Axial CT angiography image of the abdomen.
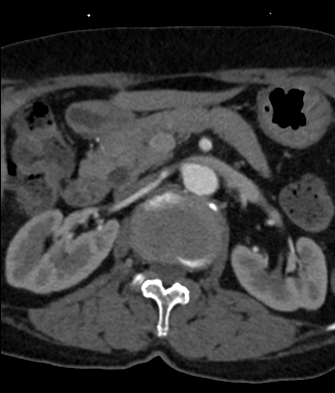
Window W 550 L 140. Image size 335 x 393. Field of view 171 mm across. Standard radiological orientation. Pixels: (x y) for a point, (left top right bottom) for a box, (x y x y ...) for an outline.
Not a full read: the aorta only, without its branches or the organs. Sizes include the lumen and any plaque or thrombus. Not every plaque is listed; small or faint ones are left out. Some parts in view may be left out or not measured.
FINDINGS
Abdominal aorta outline (189 164 207 166 215 174 216 187 211 193 196 194 185 185 182 169): no aneurysm, dissection or stenosis, short axis about 15 mm (oblique cut). Patent lumen: near 260 HU.
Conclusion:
No aneurysm, dissection or stenosis here.